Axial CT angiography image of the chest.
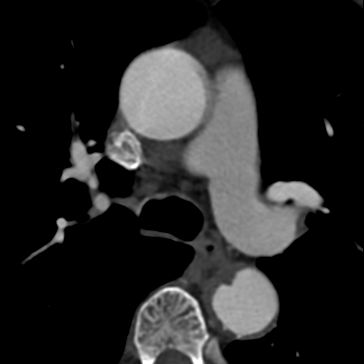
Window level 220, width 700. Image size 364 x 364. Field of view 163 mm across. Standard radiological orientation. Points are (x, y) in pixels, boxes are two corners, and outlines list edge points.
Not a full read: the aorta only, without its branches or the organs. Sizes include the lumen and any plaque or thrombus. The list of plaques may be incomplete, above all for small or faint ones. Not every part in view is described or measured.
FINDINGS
Ascending aorta (121, 48)-(208, 139): mild dilatation, diameter about 40 mm.
Descending thoracic aorta (206, 264)-(276, 339): mildly dilated, diameter about 32 mm. Patent lumen: (247, 305). Non-calcified plaque or thrombus: (225, 275), along the right anterior wall, near 40 HU.
Conclusion:
Mild dilatation of the ascending aorta and descending thoracic aorta. Non-calcified plaque or thrombus.